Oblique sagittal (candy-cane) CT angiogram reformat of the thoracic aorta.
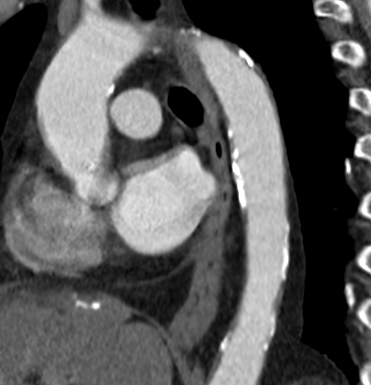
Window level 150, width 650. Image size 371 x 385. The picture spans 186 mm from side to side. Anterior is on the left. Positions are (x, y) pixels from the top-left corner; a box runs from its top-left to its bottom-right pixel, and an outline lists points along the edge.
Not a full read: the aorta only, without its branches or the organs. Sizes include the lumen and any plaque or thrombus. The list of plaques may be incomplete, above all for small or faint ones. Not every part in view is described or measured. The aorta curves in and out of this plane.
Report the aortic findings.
Aorta from the ascending part to the arch outline (92, 6) (106, 19) (149, 32) (139, 34) (141, 50) (121, 68) (120, 78) (112, 80) (114, 87) (105, 105) (106, 137) (97, 167) (100, 180) (74, 180) (47, 145) (37, 97) (48, 67): no aneurysm, dissection or stenosis, greatest width here about 34 mm. Wall calcification: (111, 89).
Aorta from the descending thoracic part to the diaphragm outline (207, 38) (240, 49) (258, 64) (292, 179) (291, 285) (277, 289) (280, 332) (267, 342) (255, 384) (210, 384) (223, 356) (223, 337) (237, 325) (242, 287) (228, 121) (190, 49): single lumen, without aneurysm or stenosis, greatest width here about 28 mm. Non-calcified wall material: (278, 299), about 90 HU. Wall calcification: (223, 345); (230, 133); (236, 153); (241, 194); (249, 61); (286, 259).